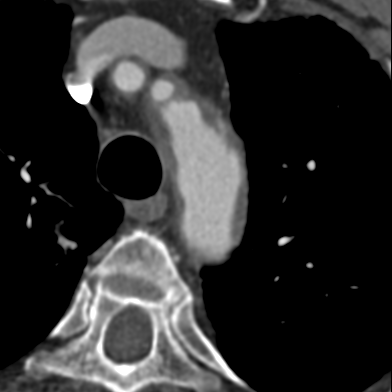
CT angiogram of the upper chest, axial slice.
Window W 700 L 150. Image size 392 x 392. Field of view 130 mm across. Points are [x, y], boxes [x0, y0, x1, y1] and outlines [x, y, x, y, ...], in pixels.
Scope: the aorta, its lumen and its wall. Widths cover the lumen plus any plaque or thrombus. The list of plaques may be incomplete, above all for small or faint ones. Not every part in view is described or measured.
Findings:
Aortic arch [147, 79, 245, 259]: not aneurysmal, dissected or narrowed, seen along its length, about 22 mm in width. Contrast-filled lumen: outline [156, 91, 168, 93, 166, 103, 173, 107, 177, 99, 191, 99, 208, 126, 216, 132, 225, 130, 227, 145, 239, 157, 243, 177, 233, 211, 233, 244, 218, 259, 200, 255, 181, 232, 185, 203, 175, 179, 171, 132, 160, 109, 167, 104, 153, 100]. Non-calcified plaque or thrombus: [154, 113]; [183, 90]; [239, 214].
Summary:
No aneurysm, dissection or stenosis here. Atherosclerosis, with non-calcified plaque or thrombus.